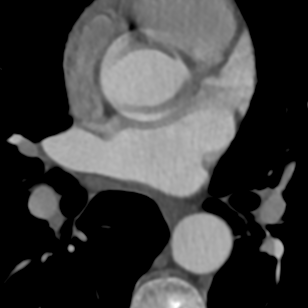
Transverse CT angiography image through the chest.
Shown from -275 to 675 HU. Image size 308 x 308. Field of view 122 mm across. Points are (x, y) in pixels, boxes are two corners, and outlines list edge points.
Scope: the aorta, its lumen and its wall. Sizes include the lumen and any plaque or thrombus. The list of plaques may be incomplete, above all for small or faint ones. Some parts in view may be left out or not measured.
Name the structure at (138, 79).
Contrast-filled lumen of the ascending aorta.
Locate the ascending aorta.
(100, 45)-(187, 113).
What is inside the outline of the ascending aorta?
Contrast-filled lumen: near 370 HU.
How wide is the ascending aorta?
Short axis about 26 mm (oblique cut).
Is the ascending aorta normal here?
Not aneurysmal, dissected or narrowed.
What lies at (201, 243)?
Contrast-filled lumen of the descending thoracic aorta.
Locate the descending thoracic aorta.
(173, 214)-(231, 272).
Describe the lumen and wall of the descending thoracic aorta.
Contrast-filled lumen: near 350 HU.
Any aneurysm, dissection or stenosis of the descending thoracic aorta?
No aneurysm, dissection or stenosis.
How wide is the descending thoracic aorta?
Diameter about 24 mm.